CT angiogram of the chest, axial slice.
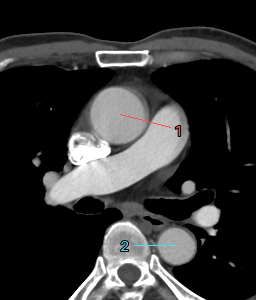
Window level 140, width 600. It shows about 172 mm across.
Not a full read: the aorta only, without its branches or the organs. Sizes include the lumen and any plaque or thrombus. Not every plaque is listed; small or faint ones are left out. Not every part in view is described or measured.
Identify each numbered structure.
1. Contrast-filled lumen of the proximal ascending aorta.
2. Contrast-filled lumen of the descending thoracic aorta.
Borderline calibre of the proximal ascending aorta. Atherosclerosis, with non-calcified plaque or thrombus.